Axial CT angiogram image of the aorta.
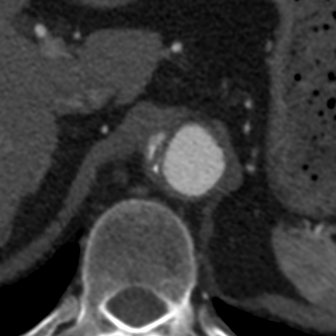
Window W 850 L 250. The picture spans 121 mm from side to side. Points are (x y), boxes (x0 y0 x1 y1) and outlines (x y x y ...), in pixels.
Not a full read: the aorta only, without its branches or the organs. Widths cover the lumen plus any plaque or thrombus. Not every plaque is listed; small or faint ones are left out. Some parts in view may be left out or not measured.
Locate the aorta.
Outline (172 122 202 127 223 154 221 174 198 195 165 188 147 172 144 163 147 141 159 127).
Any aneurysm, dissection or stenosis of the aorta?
Dissection, with two lumens.
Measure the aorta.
Measuring 29 by 25 mm.
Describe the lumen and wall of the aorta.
True lumen: (193 163), along the left wall, near 360 HU. False lumen: (161 154), on the right side, near 90 HU. Non-calcified wall material: (162 181), on the right posterior side; (176 126), on the anterior side.